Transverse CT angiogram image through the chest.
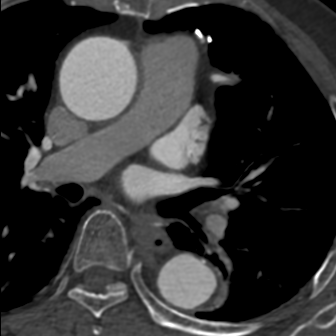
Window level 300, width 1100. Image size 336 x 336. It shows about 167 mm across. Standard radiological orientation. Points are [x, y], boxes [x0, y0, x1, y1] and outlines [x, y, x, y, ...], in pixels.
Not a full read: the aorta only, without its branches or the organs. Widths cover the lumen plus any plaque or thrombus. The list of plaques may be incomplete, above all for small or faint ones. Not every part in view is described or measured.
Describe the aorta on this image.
Ascending aorta outline [96, 37, 110, 38, 125, 46, 134, 63, 135, 84, 128, 102, 116, 114, 105, 118, 86, 118, 72, 111, 63, 99, 61, 72, 70, 52, 82, 41]: mild dilatation, measuring 42 by 37 mm.
Descending aorta outline [182, 254, 204, 256, 216, 280, 216, 286, 209, 297, 193, 308, 183, 308, 170, 303, 161, 294, 157, 285, 157, 278, 163, 266, 175, 256]: no aneurysm, dissection or stenosis, measuring 29 by 27 mm.